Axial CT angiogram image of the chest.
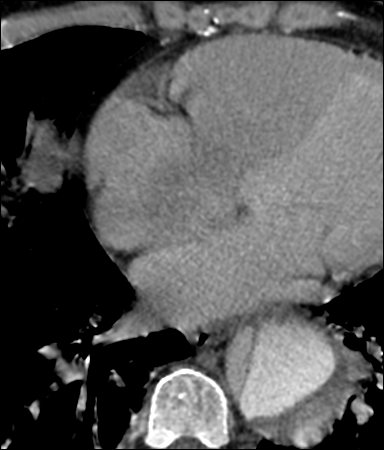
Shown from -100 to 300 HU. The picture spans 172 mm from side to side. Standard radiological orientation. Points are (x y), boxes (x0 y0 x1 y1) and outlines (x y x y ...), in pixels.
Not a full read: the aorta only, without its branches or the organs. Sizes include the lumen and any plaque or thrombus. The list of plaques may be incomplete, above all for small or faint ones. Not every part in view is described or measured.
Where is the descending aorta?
(227 314 342 429).
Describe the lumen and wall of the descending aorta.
True lumen: outline (246 327 251 327 249 364 245 369 243 382 237 392 233 393 227 376 228 354 234 339), on the right side. False lumen: outline (270 320 274 320 279 327 286 322 297 322 302 327 309 326 321 333 337 356 335 368 320 389 308 393 291 407 285 407 283 411 272 416 262 414 248 419 242 413 236 396 249 372 257 332 263 323 269 324), near 200 HU.
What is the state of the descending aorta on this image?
Aneurysm with dissection.
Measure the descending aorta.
Measuring 52 by 50 mm.